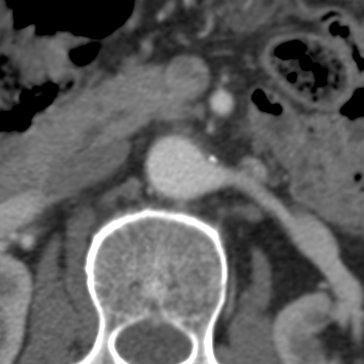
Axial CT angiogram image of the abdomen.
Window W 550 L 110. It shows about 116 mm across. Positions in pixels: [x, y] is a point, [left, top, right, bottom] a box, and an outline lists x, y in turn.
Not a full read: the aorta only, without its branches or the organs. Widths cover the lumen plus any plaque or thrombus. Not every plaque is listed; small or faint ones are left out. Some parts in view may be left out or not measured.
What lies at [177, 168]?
Contrast-filled lumen of the abdominal aorta.
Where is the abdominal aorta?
[148, 136, 209, 197].
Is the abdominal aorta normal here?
Not aneurysmal, dissected or narrowed.
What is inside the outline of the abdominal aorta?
Contrast-filled lumen: about 220 HU.
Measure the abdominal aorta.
21 x 18 mm.